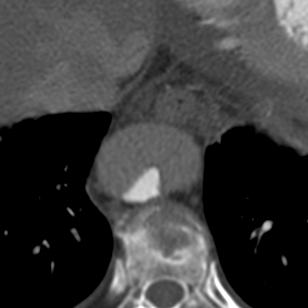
CT angiography of the chest, axial slice.
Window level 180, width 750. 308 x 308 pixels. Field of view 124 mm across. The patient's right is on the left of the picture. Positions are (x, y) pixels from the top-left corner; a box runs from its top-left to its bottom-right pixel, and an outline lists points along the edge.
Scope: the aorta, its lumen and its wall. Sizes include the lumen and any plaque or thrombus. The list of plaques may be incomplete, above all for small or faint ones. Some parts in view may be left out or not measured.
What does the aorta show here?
Descending thoracic aorta: outline (128, 126) (161, 126) (184, 135) (196, 152) (196, 163) (191, 175) (182, 184) (162, 190) (145, 202) (125, 200) (100, 177) (99, 151) (110, 135)
- finding: dissection
- size: short axis about 30 mm (oblique cut)
- true lumen: outline (151, 166) (159, 170) (159, 193) (145, 202) (125, 200) (122, 193) (126, 186) (144, 168), on the posterior side, near 390 HU
- non-calcified plaque or thrombus: (133, 151), near 100 HU